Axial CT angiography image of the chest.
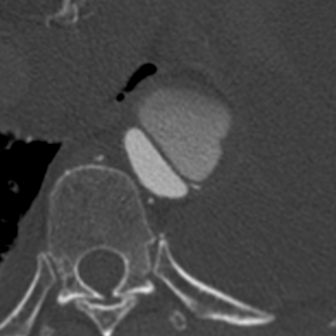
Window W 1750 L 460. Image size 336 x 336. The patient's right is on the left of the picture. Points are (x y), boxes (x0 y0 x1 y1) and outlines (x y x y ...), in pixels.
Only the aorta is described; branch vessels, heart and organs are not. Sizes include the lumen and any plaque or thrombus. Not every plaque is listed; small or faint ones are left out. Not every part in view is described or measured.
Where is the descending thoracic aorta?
Outline (163 87 200 87 222 98 229 107 240 134 240 156 231 174 216 187 180 198 159 196 140 182 127 158 123 147 125 132 134 123 145 96).
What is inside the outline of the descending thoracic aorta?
True lumen: (153 169), along the right posterior wall. False lumen: outline (158 90 190 92 209 105 222 107 229 116 229 128 218 140 220 156 203 180 193 180 181 174 140 123 140 108), about 350 HU. Non-calcified plaque or thrombus: (211 98), on the left anterior side; (230 152), on the left side.
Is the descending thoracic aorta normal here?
Dissection, with two lumens.